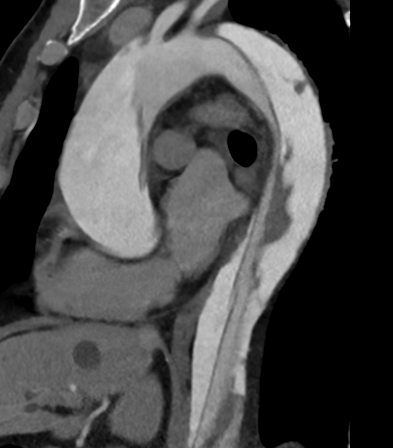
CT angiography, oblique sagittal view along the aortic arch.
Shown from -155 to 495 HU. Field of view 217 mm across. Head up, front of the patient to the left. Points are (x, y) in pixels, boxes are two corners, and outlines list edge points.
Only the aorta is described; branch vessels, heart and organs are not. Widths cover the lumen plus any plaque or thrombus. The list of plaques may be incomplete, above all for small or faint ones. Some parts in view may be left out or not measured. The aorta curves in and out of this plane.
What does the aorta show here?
Aorta from the ascending part to the descending thoracic part (64, 23)-(326, 447): dissection, with two lumens, up to about 38 mm wide on this picture. True lumen: (170, 66); (243, 297). False lumen: outline (119, 52) (141, 58) (131, 64) (139, 72) (139, 75) (134, 75) (134, 96) (120, 99) (133, 100) (131, 103) (134, 107) (131, 108) (137, 116) (134, 122) (139, 152) (64, 156) (76, 124) (75, 118) (87, 94); outline (253, 216) (255, 236) (248, 237) (250, 242) (241, 262) (234, 268) (234, 301) (228, 301) (221, 344) (216, 348) (204, 430) (196, 430) (201, 434) (190, 446) (192, 364) (199, 315) (219, 270) (246, 237); (300, 126). Non-calcified wall material: (211, 31); (230, 408); (276, 221).
Stanford type A dissection, since it involves the ascending aorta.